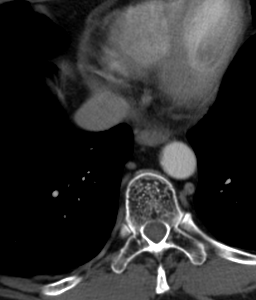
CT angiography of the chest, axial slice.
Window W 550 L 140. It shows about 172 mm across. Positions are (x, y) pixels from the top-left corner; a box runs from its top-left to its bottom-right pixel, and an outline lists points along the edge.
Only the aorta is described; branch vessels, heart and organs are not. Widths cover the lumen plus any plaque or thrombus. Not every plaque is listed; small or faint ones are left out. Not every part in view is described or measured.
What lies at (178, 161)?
Patent lumen of the descending thoracic aorta.
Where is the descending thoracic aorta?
Outline (173, 143) (183, 144) (192, 153) (194, 158) (193, 170) (184, 177) (171, 175) (162, 167) (160, 162) (162, 151).
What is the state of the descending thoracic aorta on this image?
Single lumen, without aneurysm or stenosis.
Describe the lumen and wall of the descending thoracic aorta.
Patent lumen: near 220 HU.
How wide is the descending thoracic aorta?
Measuring 25 by 22 mm.